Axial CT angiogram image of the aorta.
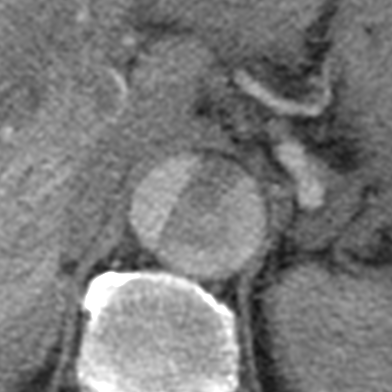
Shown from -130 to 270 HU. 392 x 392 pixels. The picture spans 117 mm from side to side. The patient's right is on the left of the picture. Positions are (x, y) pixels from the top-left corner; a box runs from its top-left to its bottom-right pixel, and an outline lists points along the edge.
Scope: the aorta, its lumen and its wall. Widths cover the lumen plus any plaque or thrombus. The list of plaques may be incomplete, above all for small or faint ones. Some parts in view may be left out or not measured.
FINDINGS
Aorta (130, 154)-(262, 275): dissected and aneurysmal, 41 x 34 mm. True lumen: (153, 196), on the right anterior side, near 130 HU. False lumen: (153, 241), on the right posterior side; (187, 260), on the posterior side; (212, 225). Non-calcified wall material: (205, 191), on the anterior side.
Conclusion:
Aneurysm with dissection of the aorta.